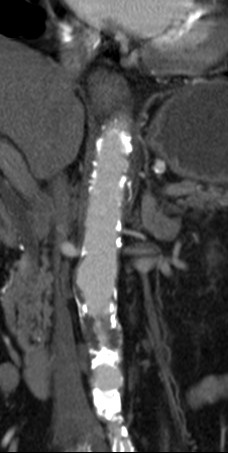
Coronal CT angiography reformat of the abdominal aorta.
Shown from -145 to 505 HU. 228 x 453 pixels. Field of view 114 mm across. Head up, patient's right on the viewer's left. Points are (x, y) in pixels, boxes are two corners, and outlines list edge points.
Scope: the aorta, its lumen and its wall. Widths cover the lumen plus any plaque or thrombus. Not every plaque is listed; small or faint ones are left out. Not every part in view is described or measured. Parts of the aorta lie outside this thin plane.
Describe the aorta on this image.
Abdominal aorta outline (116, 118) (126, 121) (133, 146) (126, 157) (134, 168) (130, 178) (130, 198) (120, 207) (120, 218) (124, 219) (122, 230) (85, 234) (82, 221) (87, 217) (90, 196) (87, 187) (92, 161) (96, 157) (96, 139) (103, 133) (102, 128): not aneurysmal, dissected or narrowed, up to about 21 mm wide on this picture. Lumen: (104, 203). Non-calcified plaque or thrombus: (125, 193); (130, 171). Calcified plaque: (94, 175); (95, 163); (99, 143); (118, 227); (122, 181); (128, 146).
Abdominal aorta outline (101, 233) (120, 236) (113, 284) (121, 340) (119, 408) (127, 438) (108, 438) (111, 432) (108, 421) (94, 416) (92, 410) (96, 407) (91, 393) (93, 357) (88, 348) (91, 341) (80, 321) (75, 300) (74, 285) (80, 265) (77, 249) (82, 246) (83, 235): narrowed lumen (stenosis), up to about 20 mm wide on this picture. Lumen: (97, 275); (107, 377). Non-calcified plaque or thrombus: (78, 291); (90, 323); (111, 335). Calcified plaque: (83, 252); (84, 308); (98, 402); (112, 319); (113, 356); (118, 242).